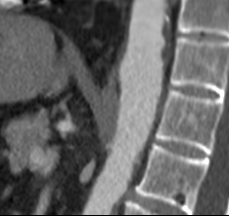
CT angiogram of the abdomen, sagittal view.
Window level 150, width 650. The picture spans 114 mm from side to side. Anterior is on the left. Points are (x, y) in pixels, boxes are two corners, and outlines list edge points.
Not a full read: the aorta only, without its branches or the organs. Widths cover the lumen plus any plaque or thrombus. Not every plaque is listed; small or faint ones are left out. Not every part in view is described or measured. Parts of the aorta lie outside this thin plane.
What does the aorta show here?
Aorta from the descending thoracic part to the abdominal part outline (133, 0) (171, 0) (168, 50) (160, 54) (163, 77) (155, 117) (147, 139) (137, 154) (137, 162) (132, 166) (127, 189) (112, 206) (114, 214) (82, 214) (111, 150) (105, 146) (113, 140) (117, 127) (118, 101) (121, 95) (119, 68) (126, 53) (124, 45) (126, 22): not aneurysmal, dissected or narrowed, greatest width here about 22 mm. Non-calcified wall material: (165, 30); (165, 49); (168, 10).